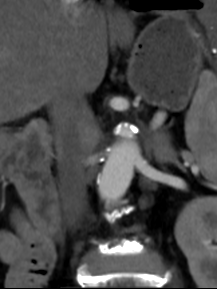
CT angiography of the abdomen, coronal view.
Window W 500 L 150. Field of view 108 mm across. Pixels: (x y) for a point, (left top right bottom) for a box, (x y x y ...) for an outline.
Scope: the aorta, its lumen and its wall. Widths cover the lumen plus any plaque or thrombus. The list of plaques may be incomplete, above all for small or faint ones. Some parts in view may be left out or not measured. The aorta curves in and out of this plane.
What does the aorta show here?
Abdominal aorta outline (122 123 137 127 132 140 144 161 133 171 117 202 106 202 98 188 98 175 104 166 104 159 99 157 106 157 101 153 120 140 114 129): single lumen, without aneurysm or stenosis, cut off-center by this plane. Wall calcification: (134 129).